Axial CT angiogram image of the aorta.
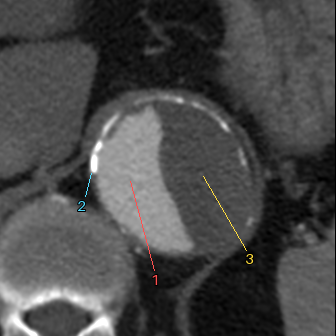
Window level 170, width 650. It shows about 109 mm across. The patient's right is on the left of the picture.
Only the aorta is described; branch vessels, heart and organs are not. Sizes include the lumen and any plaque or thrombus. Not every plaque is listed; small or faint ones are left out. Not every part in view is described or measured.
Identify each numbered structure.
1. Contrast-filled lumen of the aorta.
2. Wall calcification in the aorta.
3. Non-calcified wall material in the aorta.
Aneurysm of the aorta. Calcified plaque and non-calcified plaque or thrombus.